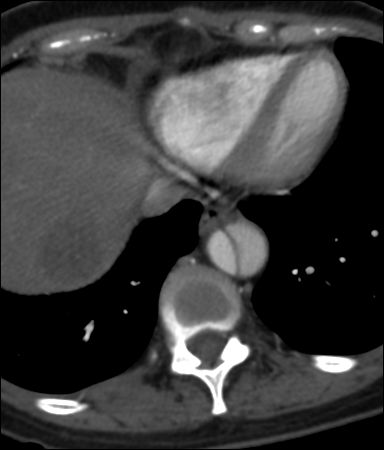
CT angiography of the aorta, axial slice.
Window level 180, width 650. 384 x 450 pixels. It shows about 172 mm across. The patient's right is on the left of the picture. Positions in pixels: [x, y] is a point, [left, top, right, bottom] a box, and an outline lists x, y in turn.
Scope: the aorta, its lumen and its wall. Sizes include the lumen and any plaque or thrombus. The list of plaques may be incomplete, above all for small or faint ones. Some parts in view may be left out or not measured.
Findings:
Aorta [209, 225, 264, 273]: dissection, with two lumens, 26 x 22 mm. True lumen: outline [216, 231, 225, 234, 231, 244, 236, 264, 234, 272, 221, 269, 210, 255, 209, 241], along the right wall. False lumen: outline [230, 225, 249, 228, 263, 240, 263, 260, 251, 273, 240, 273, 239, 245, 228, 230], along the left wall, near 230 HU.
IMPRESSION
Dissection of the aorta.